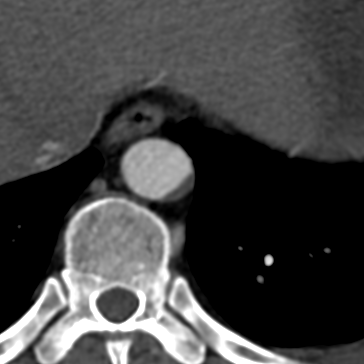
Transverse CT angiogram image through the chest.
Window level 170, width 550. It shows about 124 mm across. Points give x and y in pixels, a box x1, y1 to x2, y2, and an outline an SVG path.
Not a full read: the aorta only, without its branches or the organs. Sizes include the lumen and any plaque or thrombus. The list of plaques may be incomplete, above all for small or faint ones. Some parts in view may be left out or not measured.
Aorta:
Descending aorta outline M149 140L166 142L189 159L193 182L181 198H152L136 192L129 185L123 160L133 146Z: no aneurysm, dissection or stenosis, about 20 mm wide, cut at a slant. Non-calcified plaque or thrombus: (x=182, y=189), on the left posterior side, about 50 HU.
Impression:
No aneurysm, dissection or stenosis here. Atherosclerosis, with non-calcified plaque or thrombus.